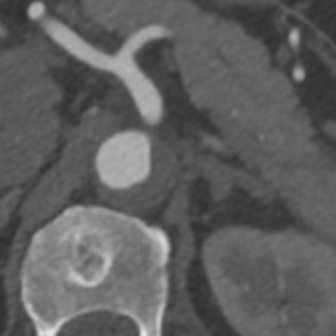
Axial CT angiogram image of the aorta.
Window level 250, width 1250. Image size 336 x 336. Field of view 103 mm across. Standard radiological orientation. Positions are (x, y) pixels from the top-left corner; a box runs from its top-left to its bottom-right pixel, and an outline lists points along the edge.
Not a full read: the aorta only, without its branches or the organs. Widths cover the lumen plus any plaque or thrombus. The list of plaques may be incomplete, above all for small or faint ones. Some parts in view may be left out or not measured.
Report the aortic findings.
[{"segment": "aorta", "location": "(94, 132)-(177, 207)", "finding": "dissected, with a true and a false lumen", "size": "about 24 mm across", "true lumen": "outline (116, 132) (137, 132) (150, 138) (150, 174) (126, 190) (108, 188) (94, 167) (94, 156) (101, 143), along the right anterior wall", "false lumen": "outline (152, 136) (168, 145) (174, 156) (177, 174) (172, 187) (152, 205) (127, 207) (114, 203) (103, 194) (104, 188) (126, 191) (151, 174), along the left posterior wall, near 50 HU"}]